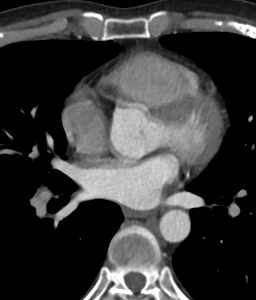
Axial CT angiography image of the chest.
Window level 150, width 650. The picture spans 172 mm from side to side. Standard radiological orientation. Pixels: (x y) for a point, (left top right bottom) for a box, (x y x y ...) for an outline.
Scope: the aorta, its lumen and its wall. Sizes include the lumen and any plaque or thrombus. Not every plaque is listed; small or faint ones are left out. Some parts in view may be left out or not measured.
FINDINGS
Descending aorta (160 210 189 241): no aneurysm, dissection or stenosis, 22 x 20 mm. Contrast-filled lumen: about 290 HU.
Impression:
No aneurysm, dissection or stenosis here.